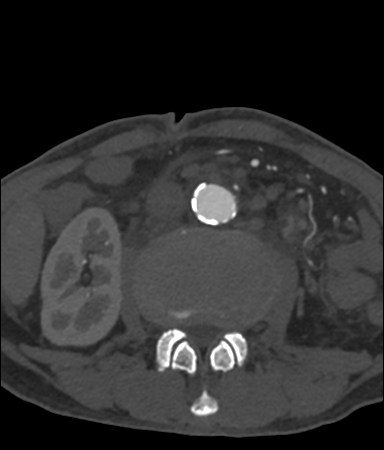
CT angiography of the abdomen, axial slice.
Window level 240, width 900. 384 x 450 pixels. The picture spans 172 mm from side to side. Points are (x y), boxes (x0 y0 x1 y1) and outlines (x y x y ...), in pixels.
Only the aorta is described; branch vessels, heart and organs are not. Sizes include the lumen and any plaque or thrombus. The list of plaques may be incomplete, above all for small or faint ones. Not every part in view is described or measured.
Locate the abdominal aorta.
(194 186 236 224).
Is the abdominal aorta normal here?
No aneurysm, dissection or stenosis.
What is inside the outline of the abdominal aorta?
Patent lumen: outline (210 186 224 188 231 193 233 203 228 218 219 221 200 213 200 199), about 400 HU. Calcified plaque: (194 202), on the right side; (224 220), on the left posterior side; (233 214), along the left wall.
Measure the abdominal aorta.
About 19 mm across.